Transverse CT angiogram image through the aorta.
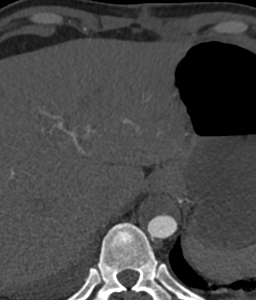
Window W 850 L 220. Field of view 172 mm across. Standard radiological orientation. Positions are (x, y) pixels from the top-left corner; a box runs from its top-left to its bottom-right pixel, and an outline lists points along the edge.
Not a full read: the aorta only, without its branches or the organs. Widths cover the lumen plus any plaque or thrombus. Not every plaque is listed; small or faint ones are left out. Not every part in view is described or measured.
Aorta:
Aorta (139, 196)-(179, 237): dissected segment, about 28 mm across. True lumen: outline (162, 215) (172, 217) (176, 222) (176, 229) (166, 237) (152, 236) (147, 229) (148, 224) (156, 216), on the posterior side. Non-calcified plaque or thrombus: (157, 206), along the anterior wall.
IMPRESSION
Dissection of the aorta.